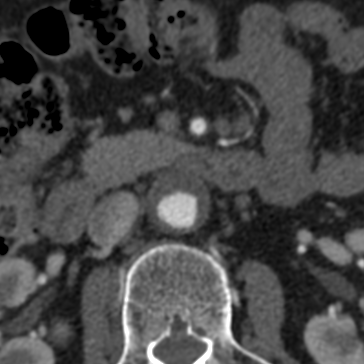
Transverse CT angiography image through the abdomen.
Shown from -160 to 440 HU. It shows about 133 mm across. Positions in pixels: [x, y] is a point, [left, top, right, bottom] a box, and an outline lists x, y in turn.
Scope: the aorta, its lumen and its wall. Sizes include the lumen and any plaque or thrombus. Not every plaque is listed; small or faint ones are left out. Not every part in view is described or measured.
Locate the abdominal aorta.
[148, 172, 207, 231].
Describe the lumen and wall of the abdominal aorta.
Contrast-filled lumen: outline [177, 192, 192, 195, 196, 200, 196, 214, 188, 226, 174, 227, 159, 216, 159, 203], on the posterior side, taking 35% of the vessel's area, near 290 HU. Non-calcified wall material: [176, 182], nearly circumferential.
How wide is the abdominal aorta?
Measuring 23 by 22 mm.
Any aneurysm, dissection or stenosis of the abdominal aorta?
Stenosis.